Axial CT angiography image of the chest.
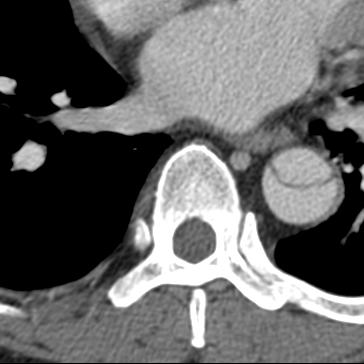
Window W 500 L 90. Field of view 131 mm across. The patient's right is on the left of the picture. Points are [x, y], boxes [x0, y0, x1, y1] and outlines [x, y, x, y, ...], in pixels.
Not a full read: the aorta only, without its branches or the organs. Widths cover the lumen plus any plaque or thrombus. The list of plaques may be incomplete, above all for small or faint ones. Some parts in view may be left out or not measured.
FINDINGS
Descending aorta outline [293, 148, 306, 148, 316, 154, 336, 180, 332, 205, 307, 222, 288, 222, 280, 218, 268, 204, 263, 188, 263, 178, 272, 161, 285, 150]: dissection, about 26 mm across. True lumen: outline [297, 148, 310, 150, 329, 167, 330, 171, 318, 184, 310, 182, 302, 186, 278, 178, 279, 172, 272, 162, 286, 150], along the anterior wall. False lumen: outline [267, 172, 295, 191, 306, 191, 333, 181, 336, 193, 332, 204, 313, 220, 288, 222, 280, 218, 266, 200, 263, 178], on the posterior side, about 190 HU.
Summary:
Dissection of the descending aorta.